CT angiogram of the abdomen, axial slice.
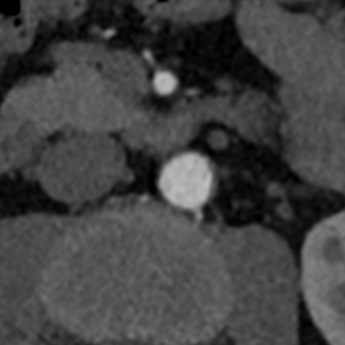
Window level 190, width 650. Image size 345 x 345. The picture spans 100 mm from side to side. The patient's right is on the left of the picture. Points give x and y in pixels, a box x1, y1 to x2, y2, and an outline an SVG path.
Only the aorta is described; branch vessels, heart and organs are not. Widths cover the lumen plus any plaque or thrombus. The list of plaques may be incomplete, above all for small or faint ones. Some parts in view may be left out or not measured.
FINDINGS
Abdominal aorta x1=161 y1=154 x2=210 y2=209: single lumen, without aneurysm or stenosis, measuring 16 by 15 mm. Lumen: near 310 HU.
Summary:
No aneurysm, dissection or stenosis here.